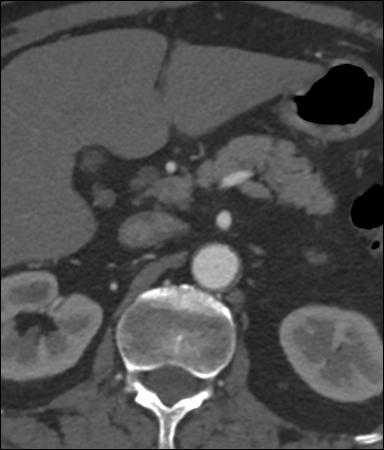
Transverse CT angiography image through the abdomen.
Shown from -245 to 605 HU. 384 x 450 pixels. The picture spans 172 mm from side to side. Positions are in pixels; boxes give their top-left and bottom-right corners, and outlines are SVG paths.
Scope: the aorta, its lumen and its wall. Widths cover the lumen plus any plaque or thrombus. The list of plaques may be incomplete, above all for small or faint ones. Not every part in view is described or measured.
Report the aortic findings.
Abdominal aorta outline M214 245L228 247L236 257V272L226 285L206 287L194 274V259L203 249Z: no aneurysm, dissection or stenosis, measuring 20 by 19 mm. Patent lumen: about 340 HU.